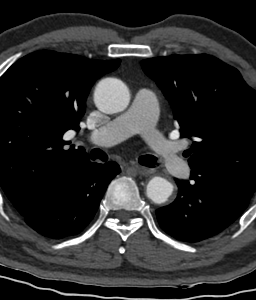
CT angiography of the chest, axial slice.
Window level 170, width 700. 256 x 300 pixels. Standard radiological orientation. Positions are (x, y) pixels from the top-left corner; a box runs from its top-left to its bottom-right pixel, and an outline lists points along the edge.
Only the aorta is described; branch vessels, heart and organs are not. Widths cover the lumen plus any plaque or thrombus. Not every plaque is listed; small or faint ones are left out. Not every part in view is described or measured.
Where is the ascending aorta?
Outline (107, 78) (121, 81) (127, 89) (128, 102) (122, 110) (115, 112) (104, 112) (96, 105) (94, 100) (96, 88) (102, 80).
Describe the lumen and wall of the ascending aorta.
Patent lumen: near 340 HU.
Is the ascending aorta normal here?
Not aneurysmal, dissected or narrowed.
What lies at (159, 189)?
Patent lumen of the descending aorta.
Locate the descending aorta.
Outline (155, 175) (165, 177) (174, 189) (172, 199) (163, 204) (155, 204) (151, 202) (146, 195) (148, 182) (150, 178).
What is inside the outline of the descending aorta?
Patent lumen: (159, 189). Non-calcified wall material: (170, 198), on the left posterior side.
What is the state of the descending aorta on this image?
Not aneurysmal, dissected or narrowed.